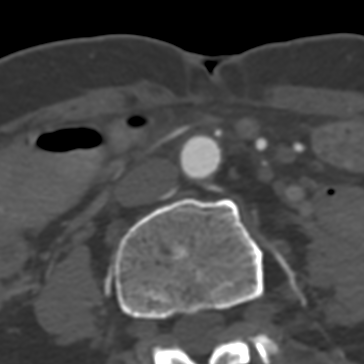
Axial CT angiogram image of the abdomen.
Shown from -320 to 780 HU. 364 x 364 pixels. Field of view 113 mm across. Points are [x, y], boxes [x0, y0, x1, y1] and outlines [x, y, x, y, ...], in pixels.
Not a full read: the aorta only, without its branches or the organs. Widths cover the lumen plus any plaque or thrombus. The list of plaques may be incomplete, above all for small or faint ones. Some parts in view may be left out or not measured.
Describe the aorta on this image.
Abdominal aorta outline [192, 138, 210, 138, 219, 150, 217, 166, 203, 176, 192, 176, 183, 169, 183, 149]: not aneurysmal, dissected or narrowed, diameter about 12 mm.